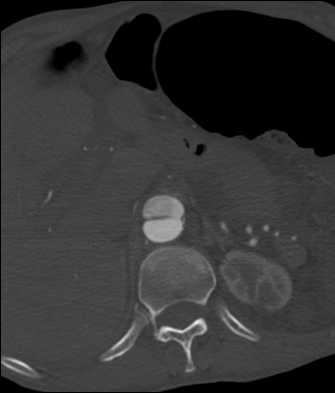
Axial CT angiography image of the aorta.
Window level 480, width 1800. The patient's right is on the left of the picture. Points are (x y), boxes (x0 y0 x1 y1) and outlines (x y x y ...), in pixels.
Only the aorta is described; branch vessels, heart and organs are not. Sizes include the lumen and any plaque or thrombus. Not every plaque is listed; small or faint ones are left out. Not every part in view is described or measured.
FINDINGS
Aorta (143 195 185 243): dissected, with a true and a false lumen. True lumen: (159 230), on the posterior side. False lumen: outline (156 195 169 195 179 200 184 207 182 218 169 218 165 215 144 218 144 203), along the anterior wall, about 510 HU.
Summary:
Dissection of the aorta.